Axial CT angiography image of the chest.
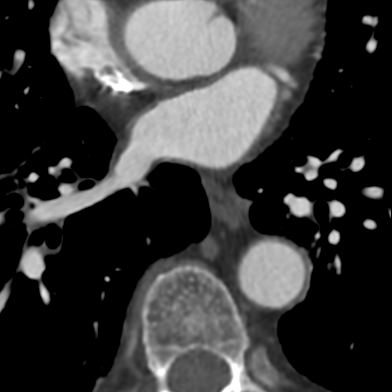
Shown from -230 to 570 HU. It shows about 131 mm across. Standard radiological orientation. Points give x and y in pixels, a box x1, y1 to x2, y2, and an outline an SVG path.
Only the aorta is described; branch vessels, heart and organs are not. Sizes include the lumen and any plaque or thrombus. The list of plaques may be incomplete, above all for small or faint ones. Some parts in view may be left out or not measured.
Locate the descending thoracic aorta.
x1=240 y1=242 x2=303 y2=305.
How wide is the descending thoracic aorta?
22 x 21 mm.
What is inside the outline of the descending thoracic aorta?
Patent lumen: about 330 HU.
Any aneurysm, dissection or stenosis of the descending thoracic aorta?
Single lumen, without aneurysm or stenosis.